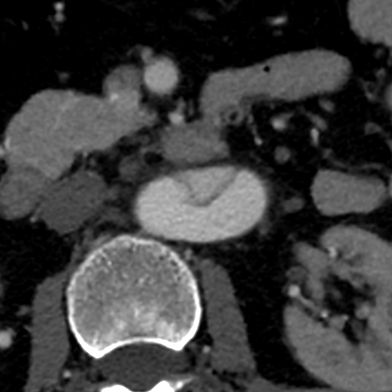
Axial CT angiogram image of the abdomen.
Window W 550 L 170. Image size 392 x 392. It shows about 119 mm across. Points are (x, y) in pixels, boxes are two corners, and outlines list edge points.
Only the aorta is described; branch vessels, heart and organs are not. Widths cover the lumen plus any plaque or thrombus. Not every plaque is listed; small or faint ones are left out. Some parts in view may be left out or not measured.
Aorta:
Abdominal aorta outline (211, 167) (248, 171) (260, 180) (265, 190) (265, 207) (254, 225) (233, 237) (213, 241) (169, 239) (149, 232) (142, 225) (138, 219) (138, 196) (149, 182): dissection, with two lumens, cut lengthwise, about 22 mm wide. True lumen: outline (211, 167) (231, 167) (234, 178) (201, 205) (189, 206) (177, 194) (173, 179) (185, 171). False lumen: (221, 219), about 260 HU.
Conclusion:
Dissection of the abdominal aorta.